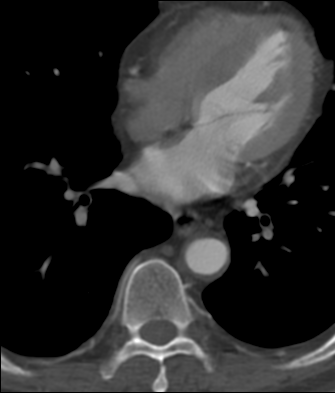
Axial CT angiogram image of the chest.
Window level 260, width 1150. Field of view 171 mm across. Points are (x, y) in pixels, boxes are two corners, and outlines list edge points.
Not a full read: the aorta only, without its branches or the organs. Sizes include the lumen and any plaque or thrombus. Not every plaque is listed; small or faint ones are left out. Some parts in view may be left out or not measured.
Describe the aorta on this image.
Descending thoracic aorta (183, 232)-(224, 271): not aneurysmal, dissected or narrowed, 22 x 20 mm. Patent lumen: outline (208, 240) (218, 241) (224, 247) (223, 262) (213, 271) (195, 270) (187, 258) (189, 251) (197, 242), on the left posterior side, near 400 HU. Non-calcified plaque or thrombus: (195, 238), along the right anterior wall.